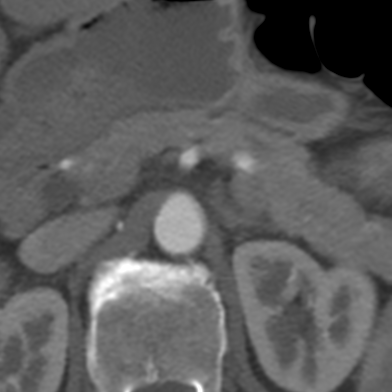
Transverse CT angiography image through the aorta.
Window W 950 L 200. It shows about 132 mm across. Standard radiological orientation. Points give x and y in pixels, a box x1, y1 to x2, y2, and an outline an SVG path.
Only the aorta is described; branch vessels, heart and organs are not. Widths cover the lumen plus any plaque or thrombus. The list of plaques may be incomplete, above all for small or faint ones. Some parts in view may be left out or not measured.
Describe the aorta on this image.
Aorta: outline M175 192L191 196L203 218V236L189 252H169L155 236V218Z
- finding: normal
- size: short axis about 17 mm (oblique cut)